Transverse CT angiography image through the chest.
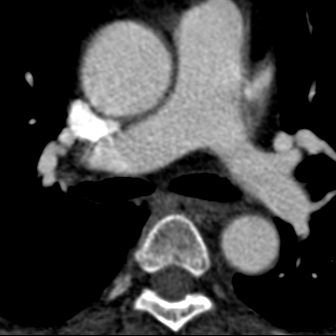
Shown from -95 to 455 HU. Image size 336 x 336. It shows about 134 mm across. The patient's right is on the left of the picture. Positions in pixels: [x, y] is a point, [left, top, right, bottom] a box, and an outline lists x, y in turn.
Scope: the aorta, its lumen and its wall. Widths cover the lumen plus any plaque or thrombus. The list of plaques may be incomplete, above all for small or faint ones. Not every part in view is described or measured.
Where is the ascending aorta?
[83, 22, 169, 115].
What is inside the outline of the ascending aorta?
Contrast-filled lumen: near 280 HU.
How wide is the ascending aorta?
Diameter about 36 mm.
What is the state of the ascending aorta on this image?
Borderline calibre; not dissected or narrowed.
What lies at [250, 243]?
Contrast-filled lumen of the descending thoracic aorta.
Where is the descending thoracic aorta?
[222, 217, 277, 271].
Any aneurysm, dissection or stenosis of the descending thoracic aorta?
No aneurysm, dissection or stenosis.
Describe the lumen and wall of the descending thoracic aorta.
Contrast-filled lumen: near 260 HU.
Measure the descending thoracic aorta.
Diameter about 22 mm.